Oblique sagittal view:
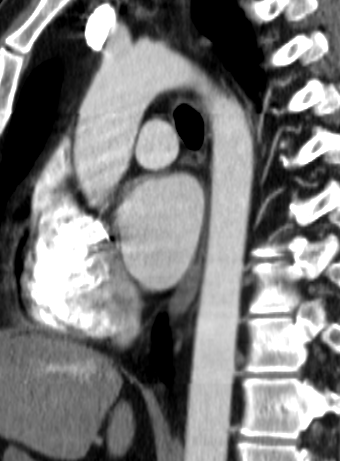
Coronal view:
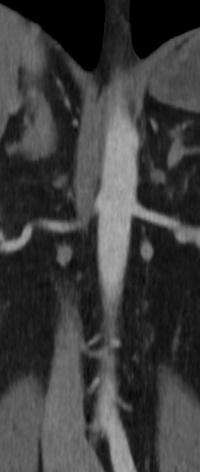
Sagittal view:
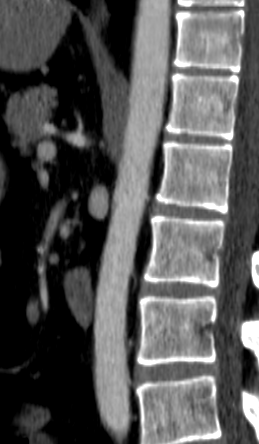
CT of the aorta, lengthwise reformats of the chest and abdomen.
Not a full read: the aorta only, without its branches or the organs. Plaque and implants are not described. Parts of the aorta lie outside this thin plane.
Conclusion:
This is an arterial-phase CT angiogram. The aortic blood measures about 230 HU. Normal aorta of an adult under 30.